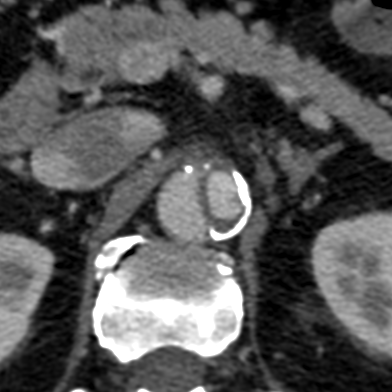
Axial CT angiography image of the abdomen.
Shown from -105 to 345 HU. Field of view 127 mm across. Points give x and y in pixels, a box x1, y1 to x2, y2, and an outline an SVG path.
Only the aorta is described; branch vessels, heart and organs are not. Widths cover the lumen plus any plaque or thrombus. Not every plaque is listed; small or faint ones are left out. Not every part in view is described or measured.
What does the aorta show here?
[{"segment": "abdominal aorta", "location": "x1=158 y1=161 x2=250 y2=241", "finding": "dissection, with two lumens", "size": "measuring 30 by 26 mm", "true lumen": "(x=180, y=210), on the right side, near 170 HU", "false lumen": "(x=222, y=198), on the left side, about 190 HU", "calcified plaque": "(x=188, y=169), on the anterior side; (x=240, y=182), along the left wall"}]